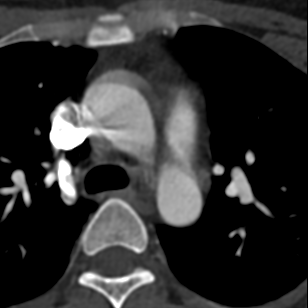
CT angiogram of the chest, axial slice.
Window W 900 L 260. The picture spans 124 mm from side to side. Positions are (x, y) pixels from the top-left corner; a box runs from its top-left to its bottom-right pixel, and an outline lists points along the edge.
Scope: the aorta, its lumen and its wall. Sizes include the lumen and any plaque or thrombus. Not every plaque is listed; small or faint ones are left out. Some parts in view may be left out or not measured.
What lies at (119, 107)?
Lumen of the ascending aorta.
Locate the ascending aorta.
(83, 82)-(154, 151).
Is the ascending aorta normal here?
Not aneurysmal, dissected or narrowed.
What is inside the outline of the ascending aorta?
Lumen: about 390 HU.
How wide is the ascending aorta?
About 23 mm wide, cut at a slant.
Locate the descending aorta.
(158, 166)-(200, 224).
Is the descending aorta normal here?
Unremarkable.
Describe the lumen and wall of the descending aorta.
Lumen: near 400 HU.
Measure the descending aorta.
About 17 mm wide, cut at a slant.